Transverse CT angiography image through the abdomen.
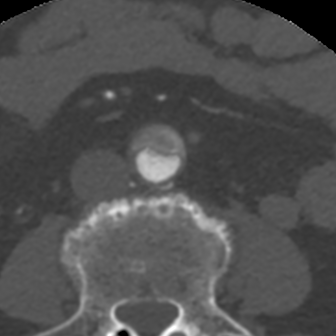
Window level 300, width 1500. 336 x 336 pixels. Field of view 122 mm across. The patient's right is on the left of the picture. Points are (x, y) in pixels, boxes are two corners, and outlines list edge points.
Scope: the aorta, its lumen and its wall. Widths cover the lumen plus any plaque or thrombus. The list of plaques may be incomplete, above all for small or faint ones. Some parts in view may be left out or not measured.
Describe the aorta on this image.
Abdominal aorta (128, 124)-(184, 187): dissection, diameter about 22 mm. True lumen: outline (141, 150) (177, 155) (180, 165) (169, 178) (151, 182) (137, 170) (135, 158), on the posterior side. False lumen: (159, 138), on the anterior side, about 170 HU.